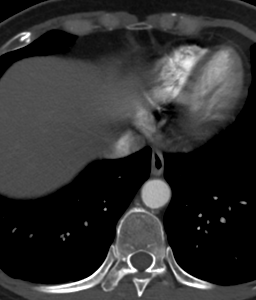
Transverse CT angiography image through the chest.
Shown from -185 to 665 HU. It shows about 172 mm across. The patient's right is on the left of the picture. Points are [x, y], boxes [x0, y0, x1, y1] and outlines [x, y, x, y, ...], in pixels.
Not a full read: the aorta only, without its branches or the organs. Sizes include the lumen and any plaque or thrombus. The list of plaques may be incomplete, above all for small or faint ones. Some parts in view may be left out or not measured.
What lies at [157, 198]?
Patent lumen of the descending thoracic aorta.
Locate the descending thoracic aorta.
[142, 180, 169, 207].
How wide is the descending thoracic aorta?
About 19 mm across.
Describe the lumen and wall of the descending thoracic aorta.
Patent lumen: about 390 HU.
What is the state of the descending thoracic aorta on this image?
Not aneurysmal, dissected or narrowed.